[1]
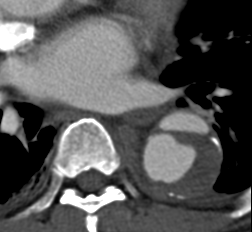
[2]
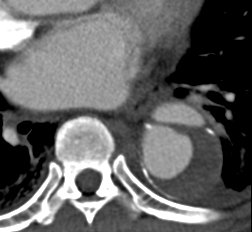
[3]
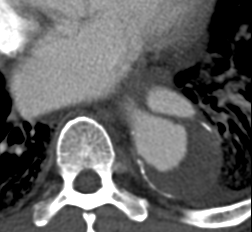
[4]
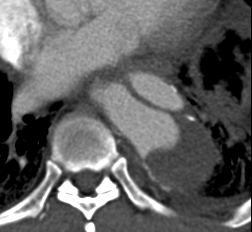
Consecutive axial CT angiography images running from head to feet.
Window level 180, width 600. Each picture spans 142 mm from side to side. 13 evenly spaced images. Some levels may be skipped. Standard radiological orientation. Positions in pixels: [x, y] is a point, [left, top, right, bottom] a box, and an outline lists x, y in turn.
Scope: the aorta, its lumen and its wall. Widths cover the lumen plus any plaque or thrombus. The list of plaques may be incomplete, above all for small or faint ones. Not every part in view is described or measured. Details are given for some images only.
Image 1. Descending aorta [144, 112, 220, 197]: dissected, with a true and a false lumen, measuring 47 by 42 mm. True lumen: [182, 121], along the anterior wall. False lumen: [165, 159], on the right side, near 250 HU. Non-calcified wall material: [202, 167], on the left posterior side. Wall calcification: [215, 141], along the left wall.
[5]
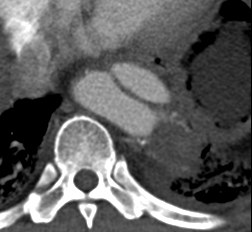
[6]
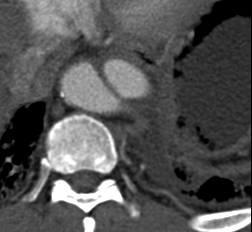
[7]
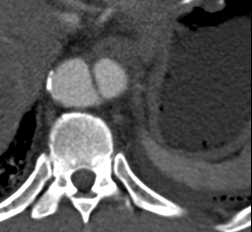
Image 5. Descending aorta outline [97, 62, 131, 63, 149, 71, 157, 78, 174, 100, 178, 112, 193, 139, 191, 151, 182, 161, 174, 164, 163, 163, 150, 152, 139, 136, 133, 135, 109, 118, 98, 114, 81, 103, 76, 97, 75, 87, 83, 73]: dissection, cut lengthwise, about 34 mm wide. True lumen: [143, 83]. False lumen: [100, 94], near 240 HU. Non-calcified wall material: [102, 67]; [171, 142].
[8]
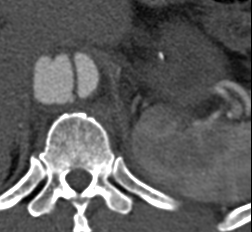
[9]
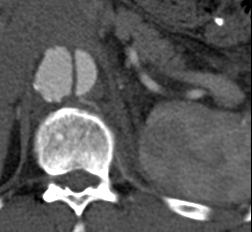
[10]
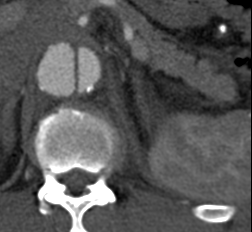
Image 10. Aorta [38, 40, 99, 99]: dissection, with two lumens, measuring 35 by 34 mm. True lumen: [89, 69], on the left side. False lumen: [56, 72], on the right side, near 240 HU. Non-calcified wall material: [74, 45]. Wall calcification: [89, 88], on the left posterior side.
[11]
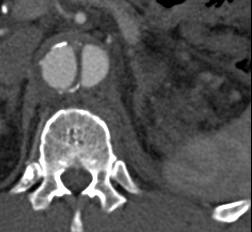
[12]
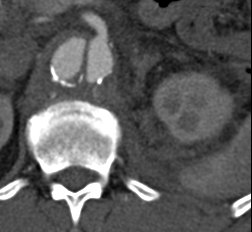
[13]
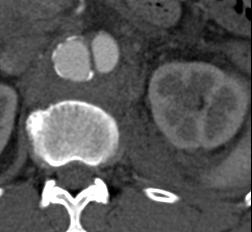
Image 12. Aorta [47, 33, 112, 90]: dissection, with two lumens, 38 x 33 mm. True lumen: [99, 60], on the left side. False lumen: [66, 62], on the right side, near 240 HU. Non-calcified wall material: [80, 85]. Wall calcification: [99, 81], on the left posterior side.
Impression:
Dissection of the descending aorta, seen from images 1 to 13, widest on image 3 (short axis about 45 mm). Aortic wall calcification.